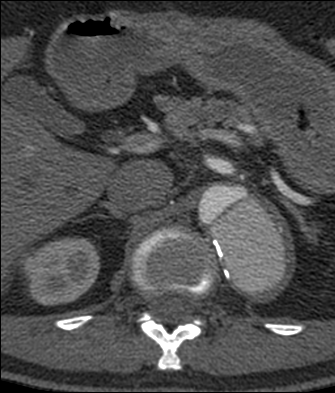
Transverse CT angiography image through the aorta.
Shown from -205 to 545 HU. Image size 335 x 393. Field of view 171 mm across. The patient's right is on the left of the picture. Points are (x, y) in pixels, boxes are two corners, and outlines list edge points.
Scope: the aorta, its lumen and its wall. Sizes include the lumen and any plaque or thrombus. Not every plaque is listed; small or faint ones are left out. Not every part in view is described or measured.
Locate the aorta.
(195, 168)-(294, 299).
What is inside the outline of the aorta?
True lumen: outline (216, 184) (243, 186) (246, 193) (230, 203) (223, 211) (219, 211) (203, 222) (199, 218) (199, 202) (203, 193), about 290 HU. False lumen: (258, 254), near 190 HU. Non-calcified wall material: (206, 227); outline (248, 190) (267, 200) (289, 231) (294, 272) (287, 289) (274, 298) (256, 299) (254, 292) (267, 291) (283, 277) (286, 265) (279, 233) (282, 226) (271, 221) (272, 215) (265, 213) (258, 199) (248, 197). Wall calcification: (220, 254).
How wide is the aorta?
Seen along its length, about 38 mm in width.
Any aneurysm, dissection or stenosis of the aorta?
Dissection.